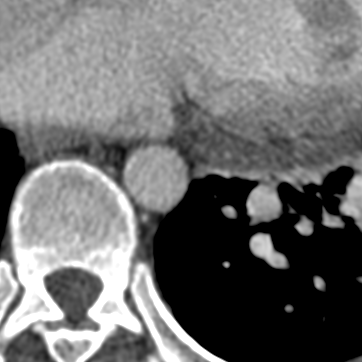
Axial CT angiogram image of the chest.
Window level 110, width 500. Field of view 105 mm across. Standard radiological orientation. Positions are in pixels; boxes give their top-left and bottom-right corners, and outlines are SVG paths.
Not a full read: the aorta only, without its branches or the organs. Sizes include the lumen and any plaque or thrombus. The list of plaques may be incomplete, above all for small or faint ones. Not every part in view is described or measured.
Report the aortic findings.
Descending thoracic aorta: x1=127 y1=147 x2=183 y2=205
- finding: unremarkable
- size: measuring 18 by 17 mm